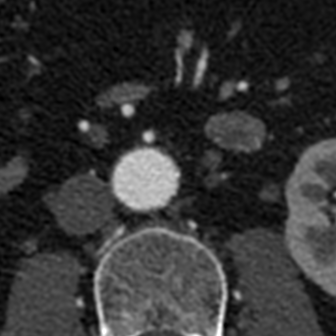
Axial CT angiogram image of the abdomen.
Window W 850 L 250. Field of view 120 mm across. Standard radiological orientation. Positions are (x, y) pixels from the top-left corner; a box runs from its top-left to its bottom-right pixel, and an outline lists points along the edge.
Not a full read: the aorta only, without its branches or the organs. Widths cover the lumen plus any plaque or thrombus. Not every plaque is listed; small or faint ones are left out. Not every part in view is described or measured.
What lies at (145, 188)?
Patent lumen of the abdominal aorta.
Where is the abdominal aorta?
(114, 150)-(177, 209).
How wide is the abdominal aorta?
Diameter about 22 mm.
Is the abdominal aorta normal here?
Not aneurysmal, dissected or narrowed.
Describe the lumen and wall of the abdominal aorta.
Patent lumen: about 450 HU.